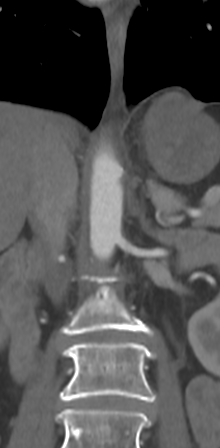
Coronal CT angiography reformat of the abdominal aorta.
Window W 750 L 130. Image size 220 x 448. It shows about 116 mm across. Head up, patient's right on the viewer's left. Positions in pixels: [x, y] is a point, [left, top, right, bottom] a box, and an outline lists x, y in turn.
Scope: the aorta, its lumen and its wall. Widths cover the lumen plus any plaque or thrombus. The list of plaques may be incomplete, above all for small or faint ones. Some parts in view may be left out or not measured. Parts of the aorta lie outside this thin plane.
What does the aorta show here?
Abdominal aorta: [92, 156, 121, 255]
- finding: no aneurysm, dissection or stenosis
- size: cut off-center by this plane